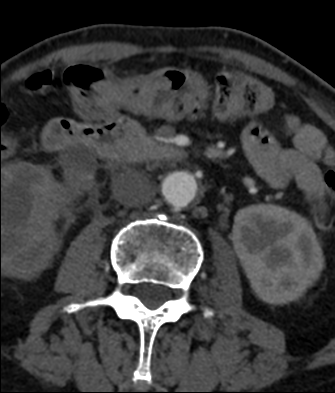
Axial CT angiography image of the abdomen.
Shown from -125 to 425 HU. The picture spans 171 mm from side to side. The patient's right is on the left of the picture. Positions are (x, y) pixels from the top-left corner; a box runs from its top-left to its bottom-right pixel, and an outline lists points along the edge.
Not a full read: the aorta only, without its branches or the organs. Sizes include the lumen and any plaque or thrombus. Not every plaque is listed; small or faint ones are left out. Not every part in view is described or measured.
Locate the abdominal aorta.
Outline (176, 173) (185, 173) (192, 177) (195, 184) (192, 198) (185, 205) (175, 205) (164, 194) (164, 182).
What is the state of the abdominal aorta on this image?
No aneurysm, dissection or stenosis.
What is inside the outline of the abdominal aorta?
Lumen: near 230 HU.
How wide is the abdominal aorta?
Measuring 17 by 16 mm.